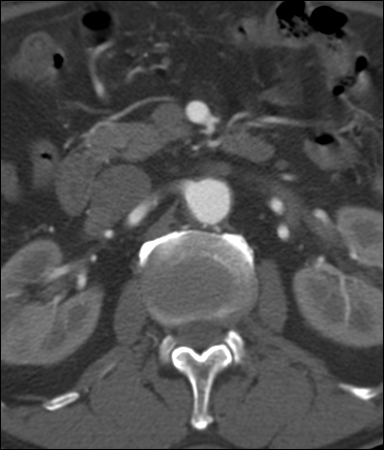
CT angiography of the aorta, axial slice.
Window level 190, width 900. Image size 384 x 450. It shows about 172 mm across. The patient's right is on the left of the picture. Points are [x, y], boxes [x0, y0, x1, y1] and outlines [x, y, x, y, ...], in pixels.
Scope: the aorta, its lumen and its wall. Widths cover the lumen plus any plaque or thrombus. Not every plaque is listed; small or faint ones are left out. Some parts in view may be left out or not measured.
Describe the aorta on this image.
Aorta: [185, 179, 228, 224]
- finding: no aneurysm, dissection or stenosis
- size: diameter about 20 mm